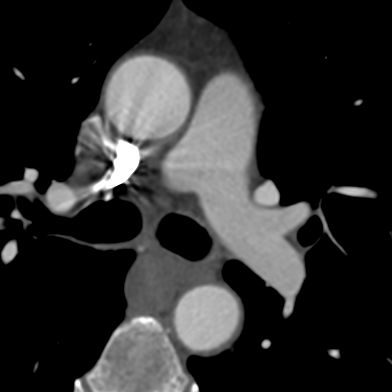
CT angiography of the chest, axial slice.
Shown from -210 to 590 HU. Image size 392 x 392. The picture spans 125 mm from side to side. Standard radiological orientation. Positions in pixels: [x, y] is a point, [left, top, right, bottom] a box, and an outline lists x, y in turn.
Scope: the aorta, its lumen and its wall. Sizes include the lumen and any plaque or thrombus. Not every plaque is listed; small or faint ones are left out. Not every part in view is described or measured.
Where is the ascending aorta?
Outline [134, 58, 164, 60, 183, 77, 187, 111, 181, 124, 165, 135, 137, 137, 130, 130, 121, 130, 108, 113, 108, 86, 115, 73].
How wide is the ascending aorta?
Measuring 26 by 26 mm.
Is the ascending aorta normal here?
Normal.
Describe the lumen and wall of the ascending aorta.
Contrast-filled lumen: about 360 HU.
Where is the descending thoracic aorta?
Outline [199, 287, 223, 289, 235, 301, 233, 330, 225, 340, 207, 349, 189, 347, 176, 328, 178, 304, 186, 293].
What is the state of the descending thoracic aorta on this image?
Unremarkable.
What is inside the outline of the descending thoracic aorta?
Contrast-filled lumen: near 350 HU.
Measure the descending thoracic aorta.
Measuring 21 by 19 mm.